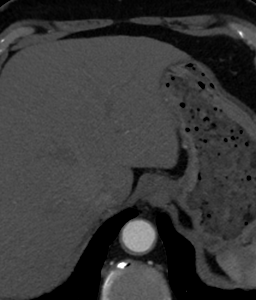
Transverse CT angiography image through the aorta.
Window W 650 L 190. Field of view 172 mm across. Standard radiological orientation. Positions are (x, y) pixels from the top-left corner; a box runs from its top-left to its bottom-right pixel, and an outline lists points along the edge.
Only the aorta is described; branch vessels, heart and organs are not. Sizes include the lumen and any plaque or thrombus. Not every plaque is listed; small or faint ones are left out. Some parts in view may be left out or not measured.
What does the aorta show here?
Aorta (120, 218)-(154, 252): single lumen, without aneurysm or stenosis, 23 x 23 mm. Lumen: outline (136, 221) (142, 221) (148, 224) (153, 231) (153, 239) (144, 250) (138, 251) (131, 249) (126, 245) (123, 239) (124, 229) (129, 223), about 280 HU.